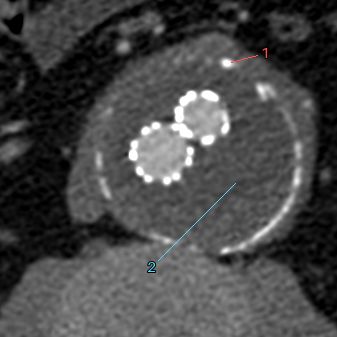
Axial CT angiogram image of the abdomen.
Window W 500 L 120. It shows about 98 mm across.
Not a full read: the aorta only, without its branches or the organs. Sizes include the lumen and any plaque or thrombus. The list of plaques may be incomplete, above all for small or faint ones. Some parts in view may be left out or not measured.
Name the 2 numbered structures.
1. Wall calcification in the abdominal aorta.
2. Non-calcified wall material in the abdominal aorta.
Aneurysm of the abdominal aorta. Calcified and non-calcified wall material.